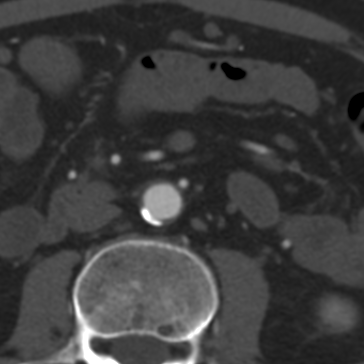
CT angiogram of the abdomen, axial slice.
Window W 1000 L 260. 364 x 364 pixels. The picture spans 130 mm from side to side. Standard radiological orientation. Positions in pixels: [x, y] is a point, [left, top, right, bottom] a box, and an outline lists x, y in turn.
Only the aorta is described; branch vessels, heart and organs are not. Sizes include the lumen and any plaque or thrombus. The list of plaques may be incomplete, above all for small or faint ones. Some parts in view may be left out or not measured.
FINDINGS
Abdominal aorta [140, 182, 180, 224]: no aneurysm, dissection or stenosis, measuring 16 by 14 mm. Contrast-filled lumen: [165, 199]. Wall calcification: [146, 215], along the right posterior wall.
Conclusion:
No aneurysm, dissection or stenosis here. Atherosclerosis, with aortic wall calcification.